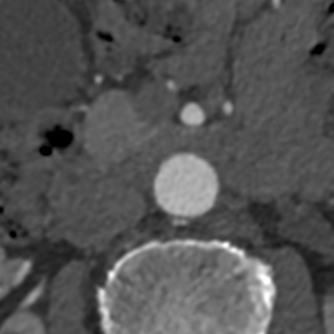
CT angiogram of the abdomen, axial slice.
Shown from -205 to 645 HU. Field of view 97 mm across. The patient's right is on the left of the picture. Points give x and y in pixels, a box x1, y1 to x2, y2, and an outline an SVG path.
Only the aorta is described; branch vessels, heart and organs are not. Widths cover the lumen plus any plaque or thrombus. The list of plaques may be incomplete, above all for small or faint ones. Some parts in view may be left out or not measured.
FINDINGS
Abdominal aorta outline M174 154H195L216 175L214 201L198 215H174L158 204L155 176Z: not aneurysmal, dissected or narrowed, diameter about 18 mm. Lumen: near 370 HU.
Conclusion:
No aneurysm, dissection or stenosis here.